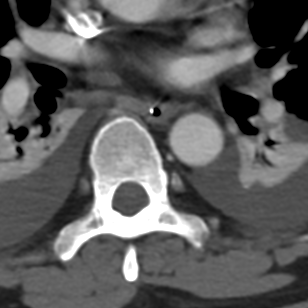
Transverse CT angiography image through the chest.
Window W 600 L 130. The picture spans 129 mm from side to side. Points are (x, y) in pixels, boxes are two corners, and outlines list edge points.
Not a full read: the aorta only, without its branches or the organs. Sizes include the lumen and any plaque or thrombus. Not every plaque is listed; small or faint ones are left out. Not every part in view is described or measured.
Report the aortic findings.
Descending thoracic aorta (171, 114)-(221, 164): normal, about 21 mm across. Lumen: about 230 HU.